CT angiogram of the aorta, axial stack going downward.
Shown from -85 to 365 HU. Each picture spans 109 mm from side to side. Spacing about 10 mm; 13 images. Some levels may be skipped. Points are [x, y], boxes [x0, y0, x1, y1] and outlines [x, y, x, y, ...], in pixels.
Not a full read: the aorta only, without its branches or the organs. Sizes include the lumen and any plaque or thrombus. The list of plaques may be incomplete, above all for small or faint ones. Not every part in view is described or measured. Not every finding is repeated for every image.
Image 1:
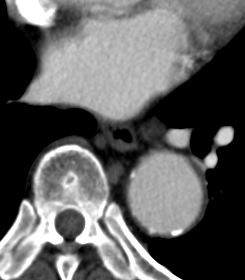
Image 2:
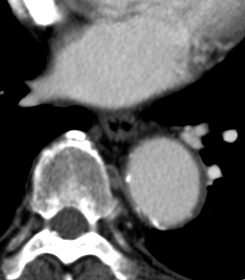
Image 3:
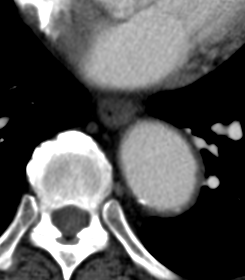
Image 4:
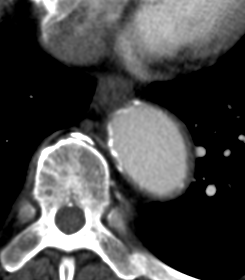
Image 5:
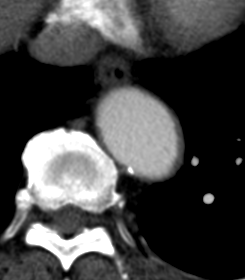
Image 5. Descending thoracic aorta outline [120, 89, 137, 90, 154, 99, 165, 109, 174, 124, 175, 157, 168, 170, 158, 177, 131, 174, 128, 167, 113, 156, 104, 142, 102, 129, 98, 125, 99, 107, 113, 92]: wider than usual, short axis about 31 mm (oblique cut). Calcified plaque: [130, 170], along the posterior wall.
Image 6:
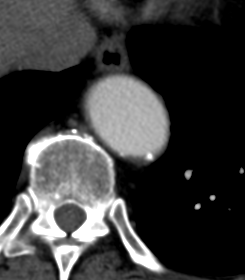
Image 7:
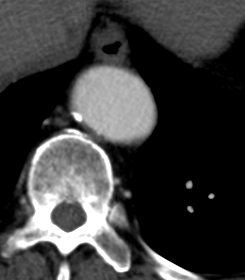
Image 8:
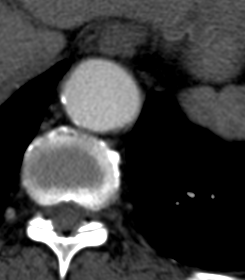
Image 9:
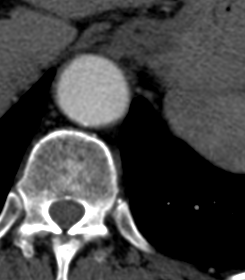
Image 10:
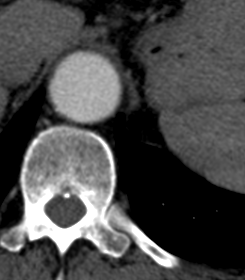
Image 6. Descending thoracic aorta outline [108, 77, 126, 77, 137, 81, 145, 86, 162, 106, 166, 119, 165, 140, 151, 159, 133, 154, 119, 154, 93, 127, 89, 112, 89, 96, 92, 90]: no dissection or stenosis seen; the true width is hard to judge on this cut, about 30 mm wide, cut at a slant. Calcified plaque: [149, 156], on the left posterior side.
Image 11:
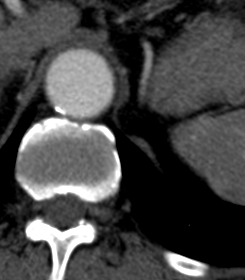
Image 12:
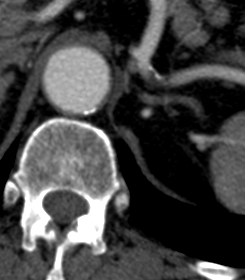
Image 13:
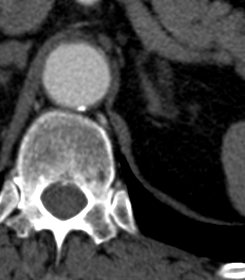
Image 12. Aorta outline [66, 48, 89, 49, 106, 65, 107, 89, 92, 113, 63, 109, 55, 104, 46, 92, 45, 71, 49, 59]: mildly dilated, about 29 mm across. Calcified plaque: [86, 112], along the left posterior wall.
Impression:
Mild dilatation of the descending thoracic aorta, seen from images 1 to 13. No dissection or stenosis on these images. Atherosclerosis, with calcified plaque.